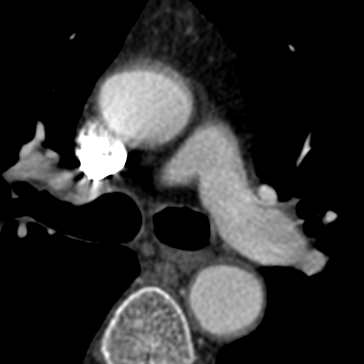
CT angiogram of the chest, axial slice.
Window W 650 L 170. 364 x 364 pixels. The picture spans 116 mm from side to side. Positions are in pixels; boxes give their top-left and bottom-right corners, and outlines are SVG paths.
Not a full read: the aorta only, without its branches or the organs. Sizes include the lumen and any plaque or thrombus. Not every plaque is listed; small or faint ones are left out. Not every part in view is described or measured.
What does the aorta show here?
[{"segment": "ascending aorta", "location": "x1=99 y1=70 x2=191 y2=145", "finding": "no aneurysm, dissection or stenosis", "size": "30 x 24 mm", "patent lumen": "near 350 HU"},
{"segment": "descending thoracic aorta", "location": "x1=190 y1=266 x2=260 y2=332", "finding": "single lumen, without aneurysm or stenosis", "size": "23 x 21 mm"}]